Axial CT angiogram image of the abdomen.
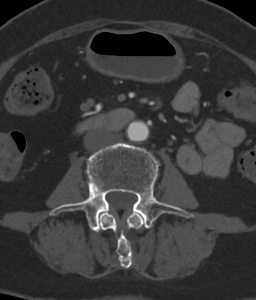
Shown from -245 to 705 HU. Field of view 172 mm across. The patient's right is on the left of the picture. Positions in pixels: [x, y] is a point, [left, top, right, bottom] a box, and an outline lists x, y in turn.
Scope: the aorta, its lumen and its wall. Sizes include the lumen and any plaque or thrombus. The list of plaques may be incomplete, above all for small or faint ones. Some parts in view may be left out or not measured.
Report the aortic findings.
Abdominal aorta: outline [132, 123, 141, 123, 146, 127, 147, 134, 143, 139, 132, 139, 129, 136, 129, 127]
- finding: no aneurysm, dissection or stenosis
- size: measuring 13 by 11 mm